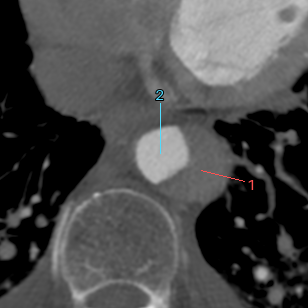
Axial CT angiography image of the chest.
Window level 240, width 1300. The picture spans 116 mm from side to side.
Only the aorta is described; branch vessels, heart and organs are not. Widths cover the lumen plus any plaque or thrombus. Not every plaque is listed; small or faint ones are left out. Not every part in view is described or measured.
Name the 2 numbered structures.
1. Non-calcified wall material in the descending aorta.
2. True lumen of the descending aorta.
Dissection of the descending aorta.